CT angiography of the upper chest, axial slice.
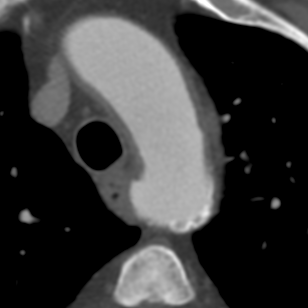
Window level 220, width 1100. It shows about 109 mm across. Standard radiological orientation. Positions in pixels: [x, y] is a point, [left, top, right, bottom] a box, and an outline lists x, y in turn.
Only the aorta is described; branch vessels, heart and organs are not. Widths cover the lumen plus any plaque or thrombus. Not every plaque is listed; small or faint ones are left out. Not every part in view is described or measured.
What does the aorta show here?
Aortic arch outline [91, 19, 120, 19, 138, 28, 156, 40, 177, 67, 201, 133, 201, 158, 211, 173, 214, 209, 201, 226, 171, 236, 159, 224, 136, 216, 132, 184, 145, 165, 142, 150, 126, 119, 79, 71, 68, 52, 70, 32]: not aneurysm-sized on this cut, with no dissection or stenosis, seen along its length, about 27 mm in width. Lumen: about 400 HU. Wall calcification: [205, 213].